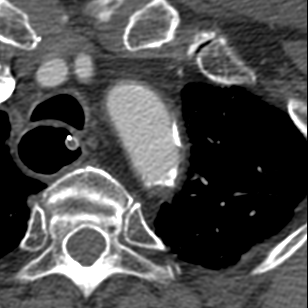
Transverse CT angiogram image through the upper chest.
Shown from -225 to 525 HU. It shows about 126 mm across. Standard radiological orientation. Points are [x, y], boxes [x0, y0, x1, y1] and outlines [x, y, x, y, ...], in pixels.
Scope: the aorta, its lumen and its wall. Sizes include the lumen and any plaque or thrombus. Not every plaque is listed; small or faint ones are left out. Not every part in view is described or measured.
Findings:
Aortic arch [103, 81, 183, 193]: not aneurysmal, dissected or narrowed, cut lengthwise, about 25 mm wide. Lumen: outline [122, 83, 129, 84, 130, 91, 142, 92, 143, 87, 152, 91, 171, 120, 170, 142, 177, 147, 178, 161, 168, 169, 163, 178, 144, 180, 144, 176, 133, 165, 120, 132, 112, 121, 107, 99, 110, 91]. Non-calcified wall material: [158, 189], about 30 HU. Wall calcification: [138, 88]; [169, 182]; [175, 133].
Impression:
No aneurysm, dissection or stenosis here. Atherosclerosis, with calcified plaque and non-calcified plaque or thrombus.